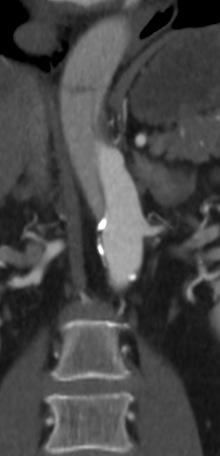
Coronal CT angiography reformat of the abdominal aorta.
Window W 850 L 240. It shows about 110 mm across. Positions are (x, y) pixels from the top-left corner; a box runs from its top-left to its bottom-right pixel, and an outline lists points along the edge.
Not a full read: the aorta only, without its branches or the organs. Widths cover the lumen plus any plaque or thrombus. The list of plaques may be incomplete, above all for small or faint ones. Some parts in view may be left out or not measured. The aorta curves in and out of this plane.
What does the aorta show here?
Aorta from the descending thoracic part to the abdominal part outline (110, 19) (123, 19) (126, 39) (100, 97) (104, 117) (111, 124) (104, 127) (115, 134) (107, 137) (115, 139) (137, 191) (141, 227) (97, 222) (100, 217) (73, 160) (63, 119) (67, 64) (79, 42): dissection, with two lumens, up to about 23 mm wide on this picture. True lumen: (122, 199), about 350 HU. False lumen: outline (63, 92) (68, 93) (70, 99) (89, 92) (89, 99) (96, 105) (94, 122) (98, 130) (91, 144) (98, 149) (99, 168) (98, 170) (95, 168) (93, 172) (103, 210) (98, 210) (90, 203) (87, 194) (89, 189) (83, 184) (78, 166) (74, 162) (63, 119); outline (110, 19) (124, 23) (126, 39) (115, 67) (112, 68) (110, 61) (108, 64) (112, 71) (108, 82) (99, 83) (95, 74) (88, 85) (82, 77) (75, 84) (71, 80) (63, 82) (67, 64) (79, 42) (98, 24). Non-calcified plaque or thrombus: outline (101, 101) (104, 102) (102, 107) (106, 114) (104, 117) (109, 123) (104, 127) (109, 129) (107, 137) (115, 139) (114, 147) (97, 139) (99, 126) (95, 116) (99, 112). Calcified plaque: (103, 222).
Abdominal aorta (96, 223)-(142, 283): single lumen, without aneurysm or stenosis, up to about 21 mm wide on this picture. Calcified plaque: (100, 249); (102, 224); (132, 277).